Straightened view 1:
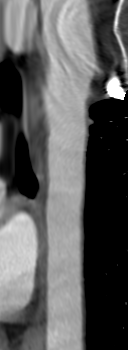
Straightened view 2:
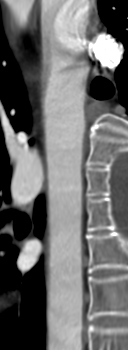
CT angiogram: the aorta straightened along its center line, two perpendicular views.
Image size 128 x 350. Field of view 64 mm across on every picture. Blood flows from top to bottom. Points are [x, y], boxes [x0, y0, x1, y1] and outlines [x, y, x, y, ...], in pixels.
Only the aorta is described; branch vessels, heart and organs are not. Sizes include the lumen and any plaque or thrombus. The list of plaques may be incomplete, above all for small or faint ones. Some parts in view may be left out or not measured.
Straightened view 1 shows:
Aorta from the ascending part to the descending thoracic part outline [43, 0, 87, 0, 88, 21, 97, 67, 89, 79, 89, 90, 84, 100, 83, 112, 86, 132, 81, 162, 83, 182, 79, 208, 81, 349, 47, 349, 46, 344, 48, 322, 46, 207, 49, 188, 48, 136, 50, 131, 42, 97, 49, 62, 42, 36]: unremarkable, greatest width here about 24 mm.
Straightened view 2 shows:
Aorta from the ascending part to the descending thoracic part outline [42, 0, 89, 1, 88, 24, 85, 30, 87, 47, 81, 55, 86, 66, 83, 102, 85, 129, 80, 165, 81, 349, 49, 349, 48, 343, 50, 223, 43, 107, 46, 66, 43, 58, 40, 3]: unremarkable, greatest width here about 22 mm.
IMPRESSION
Normal aorta here.